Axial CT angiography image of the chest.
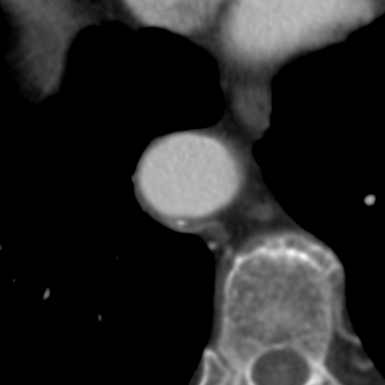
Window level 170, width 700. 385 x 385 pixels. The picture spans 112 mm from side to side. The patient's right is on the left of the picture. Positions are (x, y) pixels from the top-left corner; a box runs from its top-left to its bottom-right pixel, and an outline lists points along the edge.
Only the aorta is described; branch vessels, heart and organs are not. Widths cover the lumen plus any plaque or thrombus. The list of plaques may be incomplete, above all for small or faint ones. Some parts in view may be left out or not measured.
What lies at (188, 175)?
Contrast-filled lumen of the descending aorta.
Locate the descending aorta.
(136, 135)-(245, 223).
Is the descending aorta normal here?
Not aneurysmal, dissected or narrowed.
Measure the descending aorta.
Short axis about 25 mm (oblique cut).
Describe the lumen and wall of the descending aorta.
Contrast-filled lumen: about 310 HU. Non-calcified plaque or thrombus: outline (219, 137) (241, 154) (245, 165) (243, 182) (237, 182) (233, 161), on the left side, about 80 HU.